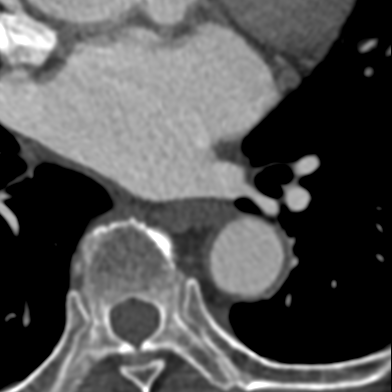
Axial CT angiography image of the chest.
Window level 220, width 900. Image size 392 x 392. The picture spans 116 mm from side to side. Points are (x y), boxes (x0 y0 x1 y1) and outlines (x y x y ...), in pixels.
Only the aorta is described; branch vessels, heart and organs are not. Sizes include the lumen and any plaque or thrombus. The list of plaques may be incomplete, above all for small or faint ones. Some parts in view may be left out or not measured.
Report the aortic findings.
[{"segment": "descending thoracic aorta", "location": "(209 219 283 295)", "finding": "not aneurysmal, dissected or narrowed", "size": "diameter about 22 mm"}]